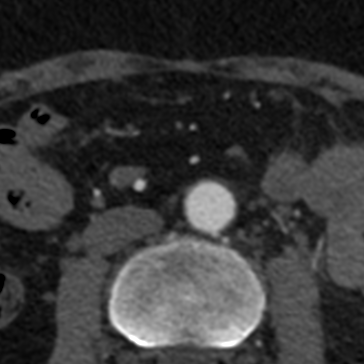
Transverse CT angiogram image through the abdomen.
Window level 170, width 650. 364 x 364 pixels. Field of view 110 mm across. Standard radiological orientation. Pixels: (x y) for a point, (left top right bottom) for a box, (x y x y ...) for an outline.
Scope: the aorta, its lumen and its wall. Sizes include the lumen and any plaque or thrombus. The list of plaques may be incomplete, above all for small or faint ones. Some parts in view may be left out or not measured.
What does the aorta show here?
[{"segment": "abdominal aorta", "location": "(187 183 233 228)", "finding": "normal", "size": "about 14 mm across", "contrast-filled lumen": "about 300 HU"}]